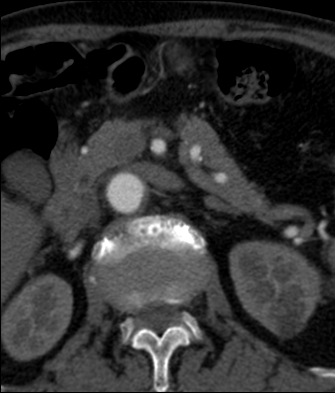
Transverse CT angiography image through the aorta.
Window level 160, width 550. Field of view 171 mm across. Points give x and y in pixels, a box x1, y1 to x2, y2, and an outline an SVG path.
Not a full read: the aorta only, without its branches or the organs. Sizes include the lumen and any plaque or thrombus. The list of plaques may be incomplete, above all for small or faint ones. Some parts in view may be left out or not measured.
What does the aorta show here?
Aorta: x1=109 y1=174 x2=147 y2=211
- finding: single lumen, without aneurysm or stenosis
- size: diameter about 20 mm
- contrast-filled lumen: about 260 HU
- non-calcified wall material: (x=144, y=196), on the left side